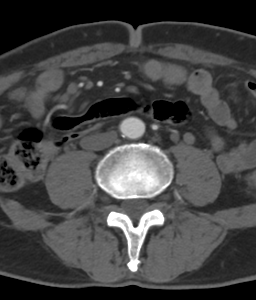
Axial CT angiography image of the abdomen.
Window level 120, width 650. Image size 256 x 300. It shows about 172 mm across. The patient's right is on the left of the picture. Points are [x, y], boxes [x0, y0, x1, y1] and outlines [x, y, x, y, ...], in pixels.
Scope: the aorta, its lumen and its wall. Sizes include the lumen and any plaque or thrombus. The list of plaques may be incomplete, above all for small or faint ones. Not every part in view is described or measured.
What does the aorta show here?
Abdominal aorta [121, 118, 143, 137]: no aneurysm, dissection or stenosis, measuring 16 by 13 mm. Contrast-filled lumen: near 250 HU.